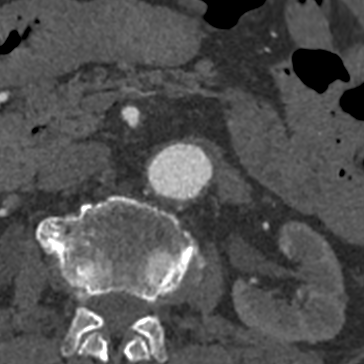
Transverse CT angiography image through the abdomen.
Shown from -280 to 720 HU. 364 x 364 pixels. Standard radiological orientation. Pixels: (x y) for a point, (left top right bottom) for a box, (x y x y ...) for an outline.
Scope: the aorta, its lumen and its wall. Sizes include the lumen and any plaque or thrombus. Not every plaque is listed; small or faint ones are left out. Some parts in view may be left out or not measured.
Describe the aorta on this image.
Abdominal aorta: (145 138 216 203)
- finding: not aneurysmal, dissected or narrowed
- lumen: (178 172)
- non-calcified wall material: (196 143), on the left anterior side